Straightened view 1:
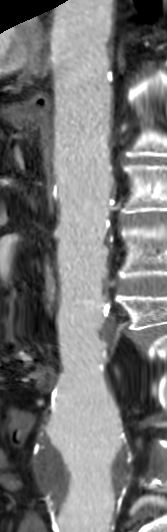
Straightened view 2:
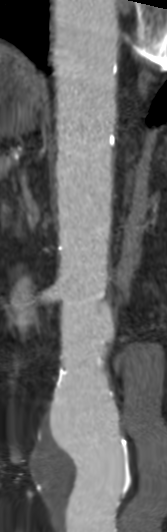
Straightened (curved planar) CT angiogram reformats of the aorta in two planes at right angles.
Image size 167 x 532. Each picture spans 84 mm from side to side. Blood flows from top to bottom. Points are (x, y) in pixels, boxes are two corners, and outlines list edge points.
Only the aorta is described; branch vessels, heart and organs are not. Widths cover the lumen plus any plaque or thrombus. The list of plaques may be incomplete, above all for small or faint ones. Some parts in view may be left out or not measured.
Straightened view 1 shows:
Aorta from the descending thoracic part to the abdominal part: outline (68, 0) (114, 0) (118, 18) (108, 121) (115, 195) (105, 224) (112, 237) (106, 295) (114, 326) (99, 368) (63, 362) (56, 325) (60, 274) (54, 233) (61, 209) (52, 148) (60, 124) (54, 122) (59, 86) (55, 39) (47, 31) (52, 9)
- finding: mild dilatation in the abdominal part
- non-calcified wall material: (106, 331); (107, 241); (110, 42)
- wall calcification: (106, 309); (107, 223); (112, 202)
Abdominal aorta: outline (62, 362) (104, 366) (109, 394) (126, 426) (122, 432) (128, 434) (125, 448) (130, 453) (130, 471) (111, 531) (52, 531) (39, 494) (42, 491) (36, 489) (33, 479) (29, 450) (37, 423) (47, 418) (50, 390) (63, 370)
- finding: aneurysmal
- size: greatest width here about 47 mm
- patent lumen: (85, 414), about 270 HU
- non-calcified wall material: outline (42, 428) (52, 445) (59, 451) (70, 474) (68, 491) (56, 517) (49, 499) (40, 496) (42, 491) (36, 488) (33, 479) (35, 473) (32, 457) (36, 450) (33, 438) (36, 431); outline (121, 447) (129, 451) (123, 453) (121, 461) (123, 470) (125, 473) (126, 467) (129, 466) (130, 471) (127, 479) (122, 480) (125, 484) (125, 492) (122, 493) (120, 490) (115, 494) (111, 467)
- wall calcification: (54, 393); (55, 528); (101, 368)
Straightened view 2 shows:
Aorta from the descending thoracic part to the abdominal part: outline (49, 0) (115, 2) (110, 73) (116, 82) (108, 86) (115, 117) (106, 126) (115, 146) (106, 166) (112, 191) (105, 291) (114, 338) (105, 356) (108, 368) (61, 363) (60, 225) (53, 192) (58, 77)
- finding: mildly dilated in the descending part and in the abdominal part
- size: greatest width here about 31 mm
- non-calcified wall material: (53, 34)
- wall calcification: (60, 248)
Abdominal aorta: outline (65, 361) (107, 368) (116, 392) (112, 398) (121, 415) (118, 427) (123, 428) (121, 434) (127, 436) (131, 448) (134, 479) (129, 495) (114, 512) (119, 531) (53, 530) (51, 510) (33, 483) (37, 481) (30, 473) (32, 453) (42, 418) (50, 414)
- finding: aneurysmal
- size: up to about 49 mm wide on this picture
- patent lumen: (86, 424)
- non-calcified wall material: (55, 470)
- wall calcification: (62, 372); (124, 443)
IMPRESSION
Mild dilatation of the descending aorta and abdominal aorta. Aneurysm of the abdominal aorta. Calcified and non-calcified wall material.